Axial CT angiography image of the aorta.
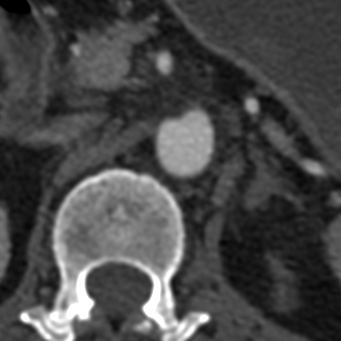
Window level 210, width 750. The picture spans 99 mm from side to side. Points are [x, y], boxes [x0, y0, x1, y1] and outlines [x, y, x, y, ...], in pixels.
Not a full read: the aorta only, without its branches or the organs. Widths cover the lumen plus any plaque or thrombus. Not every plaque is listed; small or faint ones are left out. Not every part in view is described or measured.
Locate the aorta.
[159, 119, 209, 171].
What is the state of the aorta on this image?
Normal.
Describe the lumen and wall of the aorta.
Lumen: about 310 HU.
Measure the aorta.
Diameter about 16 mm.